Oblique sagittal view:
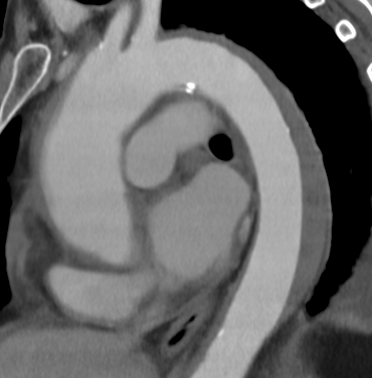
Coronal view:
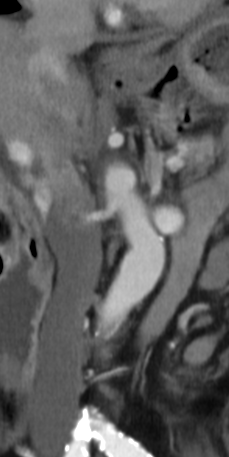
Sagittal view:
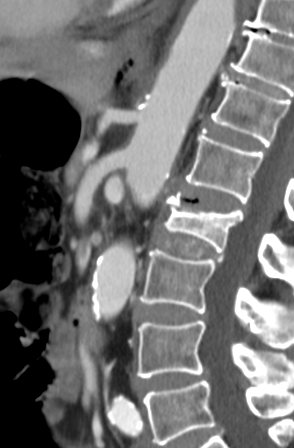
Oblique sagittal, coronal and sagittal CT reformats along the aorta.
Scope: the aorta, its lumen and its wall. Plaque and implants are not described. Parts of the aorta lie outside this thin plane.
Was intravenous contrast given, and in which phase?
Contrast-enhanced, arterial phase.
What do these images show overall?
Diagnosis for the scan as a whole: untreated aortic dissection.